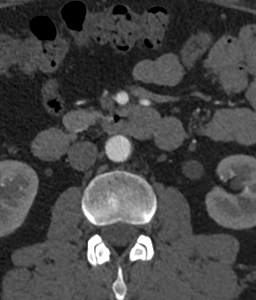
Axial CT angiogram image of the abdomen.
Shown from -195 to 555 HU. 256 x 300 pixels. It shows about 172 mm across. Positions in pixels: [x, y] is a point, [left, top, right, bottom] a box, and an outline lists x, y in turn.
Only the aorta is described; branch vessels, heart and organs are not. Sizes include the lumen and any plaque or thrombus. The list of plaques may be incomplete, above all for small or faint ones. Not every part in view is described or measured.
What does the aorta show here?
[{"segment": "abdominal aorta", "location": "outline [115, 136, 123, 136, 129, 142, 129, 153, 123, 160, 113, 160, 106, 153, 106, 143]", "finding": "not aneurysmal, dissected or narrowed", "size": "18 x 16 mm", "contrast-filled lumen": "about 340 HU"}]